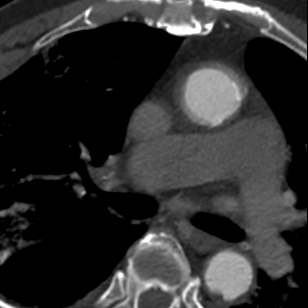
Transverse CT angiography image through the chest.
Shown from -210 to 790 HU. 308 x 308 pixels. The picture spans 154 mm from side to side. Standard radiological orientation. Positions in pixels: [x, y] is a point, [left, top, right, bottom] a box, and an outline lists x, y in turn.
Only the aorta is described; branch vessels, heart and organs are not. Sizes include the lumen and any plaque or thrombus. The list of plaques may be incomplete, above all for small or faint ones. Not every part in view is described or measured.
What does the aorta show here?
Ascending aorta outline [208, 61, 226, 62, 232, 65, 241, 74, 245, 86, 245, 94, 239, 106, 215, 126, 186, 122, 179, 116, 173, 104, 173, 84, 178, 74, 191, 65]: borderline in width, below aneurysm size; no dissection or stenosis, measuring 38 by 32 mm. Contrast-filled lumen: outline [202, 68, 224, 70, 223, 75, 228, 80, 232, 91, 231, 102, 233, 105, 239, 105, 223, 121, 198, 123, 190, 118, 183, 107, 183, 87, 186, 80, 193, 72], near 440 HU. Non-calcified plaque or thrombus: outline [208, 61, 226, 62, 232, 65, 241, 74, 244, 84, 242, 85, 229, 69, 202, 67, 193, 71, 186, 78, 182, 87, 181, 100, 184, 111, 194, 121, 191, 124, 182, 119, 174, 107, 173, 84, 182, 70], on the right anterior side, near 60 HU.
Descending thoracic aorta outline [224, 250, 242, 255, 255, 270, 256, 281, 252, 292, 238, 303, 228, 304, 217, 300, 209, 292, 205, 283, 206, 261]: no aneurysm, dissection or stenosis, partly outside the picture. Non-calcified plaque or thrombus: [219, 297], on the right posterior side; outline [253, 277, 256, 281, 252, 292, 244, 300, 232, 304, 231, 301, 248, 290], along the left posterior wall.